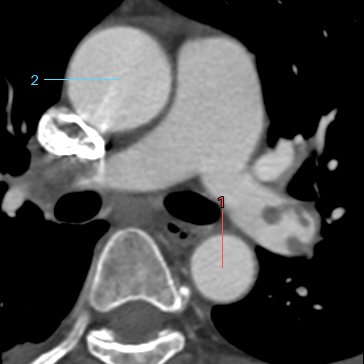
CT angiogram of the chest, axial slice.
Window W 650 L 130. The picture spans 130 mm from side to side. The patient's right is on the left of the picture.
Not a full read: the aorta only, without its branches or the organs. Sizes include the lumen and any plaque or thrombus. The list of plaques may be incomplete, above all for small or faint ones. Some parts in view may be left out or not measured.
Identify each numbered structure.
1. Contrast-filled lumen of the descending aorta.
2. Contrast-filled lumen of the ascending aorta.
Borderline calibre of the ascending aorta.